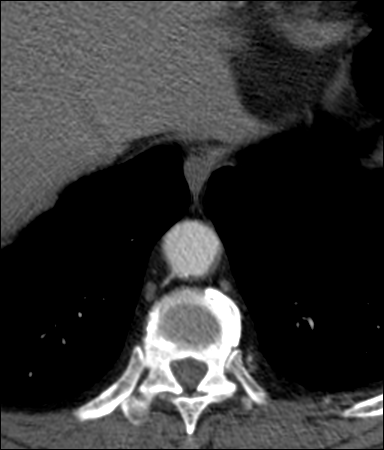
Transverse CT angiogram image through the chest.
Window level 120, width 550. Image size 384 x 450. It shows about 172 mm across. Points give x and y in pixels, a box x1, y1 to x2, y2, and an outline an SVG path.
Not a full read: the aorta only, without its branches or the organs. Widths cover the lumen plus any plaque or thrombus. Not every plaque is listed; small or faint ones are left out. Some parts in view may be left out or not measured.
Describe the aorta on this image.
Descending thoracic aorta: x1=164 y1=222 x2=219 y2=278
- finding: no aneurysm, dissection or stenosis
- size: 26 x 25 mm
- patent lumen: near 220 HU
- non-calcified plaque or thrombus: (x=214, y=263), on the left posterior side, near 50 HU